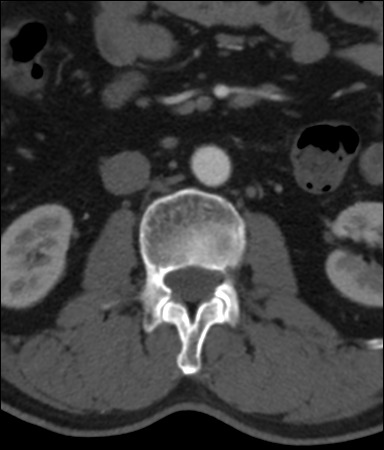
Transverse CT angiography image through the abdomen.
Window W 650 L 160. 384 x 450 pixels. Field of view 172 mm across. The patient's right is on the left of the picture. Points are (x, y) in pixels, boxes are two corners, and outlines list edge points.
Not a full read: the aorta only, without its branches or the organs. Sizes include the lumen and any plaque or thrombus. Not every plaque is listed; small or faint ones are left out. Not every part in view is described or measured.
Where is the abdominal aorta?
(194, 149)-(228, 183).
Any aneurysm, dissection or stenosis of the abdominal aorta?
Single lumen, without aneurysm or stenosis.
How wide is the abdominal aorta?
About 16 mm across.
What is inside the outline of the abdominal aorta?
Lumen: about 250 HU.